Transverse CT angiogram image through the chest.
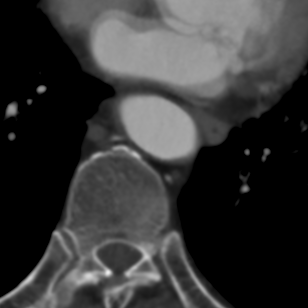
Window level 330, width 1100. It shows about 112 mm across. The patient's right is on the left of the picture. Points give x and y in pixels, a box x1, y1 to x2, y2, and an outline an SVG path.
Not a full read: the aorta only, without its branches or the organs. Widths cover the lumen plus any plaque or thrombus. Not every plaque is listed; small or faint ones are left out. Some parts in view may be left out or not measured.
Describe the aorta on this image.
[{"segment": "descending thoracic aorta", "location": "outline M130 95H156L182 108L195 123V150L186 157L159 159L135 144L120 119V103Z", "finding": "no aneurysm, dissection or stenosis", "size": "short axis about 20 mm (oblique cut)"}]